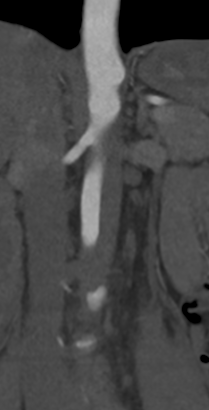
CT angiogram of the abdomen, coronal view.
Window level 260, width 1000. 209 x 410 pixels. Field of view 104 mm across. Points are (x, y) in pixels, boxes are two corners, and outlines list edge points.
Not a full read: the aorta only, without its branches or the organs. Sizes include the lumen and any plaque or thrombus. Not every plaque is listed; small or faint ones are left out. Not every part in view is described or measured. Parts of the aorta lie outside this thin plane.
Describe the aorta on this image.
Aorta from the descending thoracic part to the diaphragm (83, 0)-(125, 123): not aneurysmal, dissected or narrowed, greatest width here about 18 mm.
Abdominal aorta (80, 122)-(123, 305): dissected segment, greatest width here about 20 mm. True lumen: outline (95, 161) (102, 163) (98, 235) (93, 244) (85, 245) (81, 234) (81, 193) (84, 177); outline (92, 122) (107, 122) (108, 125) (99, 136) (96, 145) (89, 144) (86, 147) (81, 137). Non-calcified plaque or thrombus: (102, 252).